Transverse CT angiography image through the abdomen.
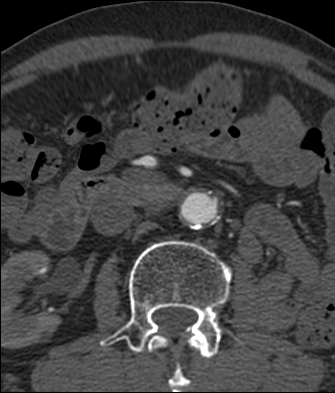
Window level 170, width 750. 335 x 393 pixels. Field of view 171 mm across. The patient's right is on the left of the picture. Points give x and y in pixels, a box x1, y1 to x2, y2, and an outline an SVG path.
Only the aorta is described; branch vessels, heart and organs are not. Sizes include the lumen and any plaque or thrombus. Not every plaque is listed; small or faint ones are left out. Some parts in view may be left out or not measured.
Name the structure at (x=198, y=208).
Lumen of the abdominal aorta.
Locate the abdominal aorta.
x1=177 y1=186 x2=222 y2=230.
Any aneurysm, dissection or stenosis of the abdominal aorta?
Single lumen, without aneurysm or stenosis.
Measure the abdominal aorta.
Measuring 24 by 23 mm.
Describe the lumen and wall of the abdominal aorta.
Lumen: outline M192 193L206 194L211 199H216L214 218L207 222L193 223L180 214L183 202Z. Non-calcified wall material: outline M193 186H203L209 190L207 193H190L178 207L179 196Z, along the right anterior wall; (x=208, y=226), on the left posterior side; (x=219, y=209), on the left side. Wall calcification: (x=197, y=227), on the posterior side.